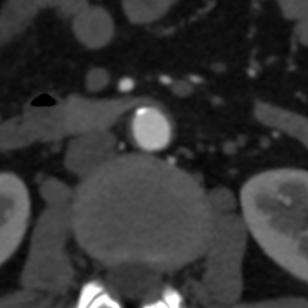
Transverse CT angiogram image through the abdomen.
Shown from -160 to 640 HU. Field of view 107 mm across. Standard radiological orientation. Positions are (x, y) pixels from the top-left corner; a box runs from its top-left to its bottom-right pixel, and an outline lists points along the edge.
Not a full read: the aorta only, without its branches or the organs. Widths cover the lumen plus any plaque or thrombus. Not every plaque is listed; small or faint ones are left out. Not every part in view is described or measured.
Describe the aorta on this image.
Abdominal aorta (134, 103)-(168, 149): single lumen, without aneurysm or stenosis, short axis about 12 mm (oblique cut). Calcified plaque: (141, 111), on the anterior side.